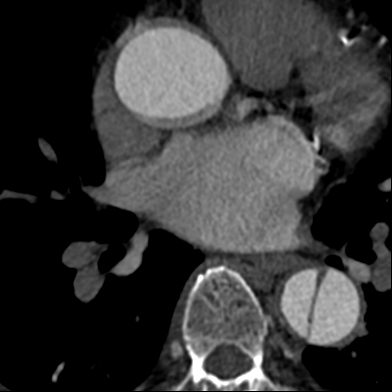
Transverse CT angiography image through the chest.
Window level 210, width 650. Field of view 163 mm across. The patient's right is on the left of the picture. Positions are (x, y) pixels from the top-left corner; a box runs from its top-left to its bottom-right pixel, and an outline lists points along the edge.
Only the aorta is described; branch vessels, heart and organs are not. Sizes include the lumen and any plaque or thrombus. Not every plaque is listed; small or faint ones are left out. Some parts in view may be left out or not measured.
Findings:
Proximal ascending aorta outline (152, 29) (180, 29) (191, 33) (204, 40) (219, 55) (225, 66) (227, 84) (222, 95) (212, 105) (182, 116) (145, 116) (132, 110) (120, 98) (115, 88) (117, 61) (133, 38): borderline calibre; not dissected or narrowed, short axis about 37 mm (oblique cut).
Descending thoracic aorta outline (305, 270) (320, 273) (335, 270) (356, 290) (356, 323) (339, 340) (312, 343) (289, 323) (281, 309) (286, 283): dissection, about 32 mm across. True lumen: outline (305, 270) (317, 272) (306, 318) (309, 325) (304, 336) (284, 315) (281, 299) (286, 283), on the right side, about 310 HU. False lumen: outline (328, 270) (341, 273) (354, 286) (357, 294) (356, 323) (339, 340) (312, 343) (308, 338) (313, 310), on the left side, near 310 HU.
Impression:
Borderline calibre of the proximal ascending aorta. Dissection of the descending thoracic aorta. The ascending aorta is spared here and on the rest of the scan: Stanford type B.